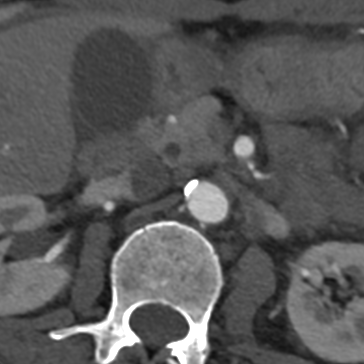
Transverse CT angiography image through the abdomen.
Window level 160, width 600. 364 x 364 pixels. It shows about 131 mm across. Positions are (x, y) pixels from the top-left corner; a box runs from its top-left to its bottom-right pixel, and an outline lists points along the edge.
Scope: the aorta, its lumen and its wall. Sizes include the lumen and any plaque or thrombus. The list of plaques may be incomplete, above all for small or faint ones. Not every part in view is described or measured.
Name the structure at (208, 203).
Lumen of the abdominal aorta.
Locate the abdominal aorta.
(185, 181)-(226, 221).
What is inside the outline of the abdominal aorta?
Lumen: about 300 HU. Calcified plaque: (191, 185), along the right anterior wall.
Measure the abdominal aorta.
About 13 mm wide, cut at a slant.
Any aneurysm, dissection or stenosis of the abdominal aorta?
No aneurysm, dissection or stenosis.